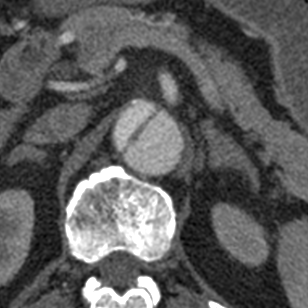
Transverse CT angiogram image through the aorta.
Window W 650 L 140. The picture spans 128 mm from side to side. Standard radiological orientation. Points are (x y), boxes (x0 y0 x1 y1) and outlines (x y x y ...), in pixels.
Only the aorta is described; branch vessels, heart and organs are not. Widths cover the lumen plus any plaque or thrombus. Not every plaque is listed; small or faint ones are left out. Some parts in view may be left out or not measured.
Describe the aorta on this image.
Aorta: (114 98 182 172)
- finding: dissection
- size: measuring 32 by 26 mm
- true lumen: outline (146 101 153 105 155 112 131 134 127 139 129 142 121 151 114 139 117 120 128 107), on the right anterior side
- false lumen: (159 143), on the left posterior side, about 230 HU